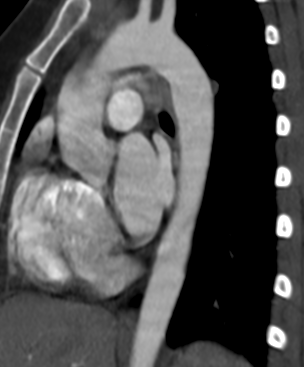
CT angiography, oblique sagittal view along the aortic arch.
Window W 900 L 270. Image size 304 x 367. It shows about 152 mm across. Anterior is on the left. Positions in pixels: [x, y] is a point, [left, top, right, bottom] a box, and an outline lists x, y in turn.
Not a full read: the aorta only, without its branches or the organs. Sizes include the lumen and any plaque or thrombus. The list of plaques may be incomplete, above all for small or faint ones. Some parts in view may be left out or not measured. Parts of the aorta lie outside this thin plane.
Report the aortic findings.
Aorta from the ascending part to the descending thoracic part [58, 6, 212, 366]: unremarkable, up to about 23 mm wide on this picture.